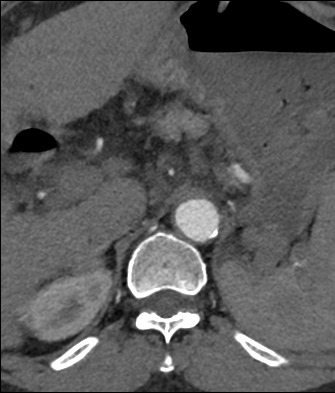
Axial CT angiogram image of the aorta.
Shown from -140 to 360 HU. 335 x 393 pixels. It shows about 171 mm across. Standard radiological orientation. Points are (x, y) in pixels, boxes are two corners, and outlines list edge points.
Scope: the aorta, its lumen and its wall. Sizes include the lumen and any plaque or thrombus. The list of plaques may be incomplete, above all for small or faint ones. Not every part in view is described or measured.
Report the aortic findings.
Aorta outline (191, 198) (205, 198) (219, 212) (219, 232) (211, 239) (191, 240) (177, 226) (178, 207): single lumen, without aneurysm or stenosis, measuring 24 by 22 mm. Lumen: near 240 HU. Calcified plaque: (215, 232), along the left posterior wall.